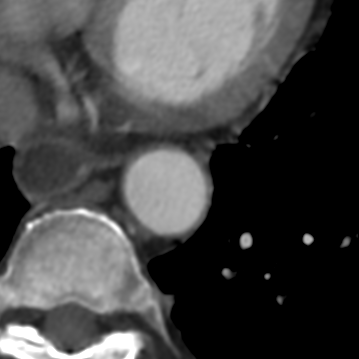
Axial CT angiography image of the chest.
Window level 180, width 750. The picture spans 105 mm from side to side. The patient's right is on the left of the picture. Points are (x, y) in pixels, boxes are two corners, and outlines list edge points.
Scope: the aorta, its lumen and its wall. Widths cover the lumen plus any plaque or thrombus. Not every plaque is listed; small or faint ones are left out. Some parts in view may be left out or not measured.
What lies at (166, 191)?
Lumen of the descending aorta.
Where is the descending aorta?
(125, 147)-(209, 234).
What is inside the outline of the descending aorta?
Lumen: about 310 HU.
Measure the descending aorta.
Diameter about 25 mm.
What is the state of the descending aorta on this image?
No aneurysm, dissection or stenosis.